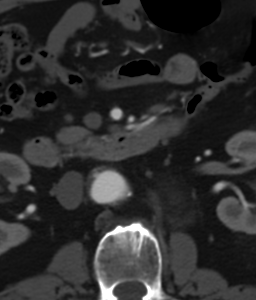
CT angiogram of the abdomen, axial slice.
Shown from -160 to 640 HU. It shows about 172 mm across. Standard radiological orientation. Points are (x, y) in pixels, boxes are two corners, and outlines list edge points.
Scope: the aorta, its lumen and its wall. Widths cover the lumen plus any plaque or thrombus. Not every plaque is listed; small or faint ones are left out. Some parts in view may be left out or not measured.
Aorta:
Abdominal aorta (88, 168)-(130, 203): no aneurysm, dissection or stenosis, short axis about 24 mm (oblique cut). Contrast-filled lumen: outline (105, 170) (112, 170) (118, 173) (124, 179) (128, 191) (122, 198) (111, 202) (99, 203) (90, 195) (90, 190) (95, 179) (93, 174), near 370 HU. Non-calcified plaque or thrombus: outline (91, 173) (94, 179) (89, 190) (88, 177), on the right side.
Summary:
No aneurysm, dissection or stenosis here. Atherosclerosis, with non-calcified plaque or thrombus.